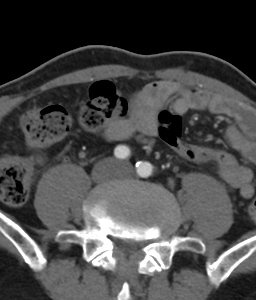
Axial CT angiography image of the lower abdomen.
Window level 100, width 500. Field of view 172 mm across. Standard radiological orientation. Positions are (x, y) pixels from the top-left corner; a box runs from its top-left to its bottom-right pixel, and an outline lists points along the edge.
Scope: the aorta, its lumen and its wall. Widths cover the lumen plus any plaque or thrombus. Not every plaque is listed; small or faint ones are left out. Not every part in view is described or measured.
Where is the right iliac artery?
(125, 154).
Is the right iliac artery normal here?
No dissection or stenosis seen.
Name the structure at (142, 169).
Contrast-filled lumen of the left iliac artery.
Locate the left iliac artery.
Outline (140, 160) (146, 160) (150, 163) (150, 168) (142, 175) (138, 175) (135, 171) (135, 164).
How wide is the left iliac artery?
About 10 mm wide, cut at a slant.
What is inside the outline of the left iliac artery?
Contrast-filled lumen: outline (142, 162) (148, 163) (149, 166) (145, 172) (140, 175) (136, 169). Calcified plaque: (137, 164), along the right anterior wall.
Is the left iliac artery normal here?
No aneurysm, dissection or stenosis.